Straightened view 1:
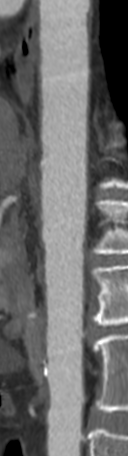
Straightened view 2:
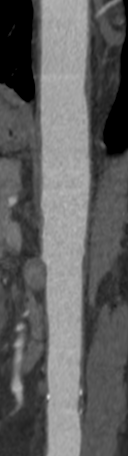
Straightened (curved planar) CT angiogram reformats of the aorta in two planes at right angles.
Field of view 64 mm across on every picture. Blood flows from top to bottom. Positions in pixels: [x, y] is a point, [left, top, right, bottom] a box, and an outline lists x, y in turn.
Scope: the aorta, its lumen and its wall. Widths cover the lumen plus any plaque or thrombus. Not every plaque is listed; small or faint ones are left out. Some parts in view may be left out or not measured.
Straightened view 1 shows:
Aorta from the descending thoracic part to the abdominal part [37, 0, 92, 455]: single lumen, without aneurysm or stenosis, greatest width here about 24 mm. Non-calcified plaque or thrombus: outline [45, 380, 49, 381, 51, 403, 47, 417, 42, 413, 46, 408, 42, 405, 45, 397, 43, 393, 43, 381]; [88, 21].
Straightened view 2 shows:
Aorta from the descending thoracic part to the abdominal part [41, 0, 92, 455]: single lumen, without aneurysm or stenosis, greatest width here about 24 mm. Non-calcified plaque or thrombus: [87, 84].
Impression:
No aneurysm, dissection or stenosis here. Atherosclerosis, with non-calcified plaque or thrombus.